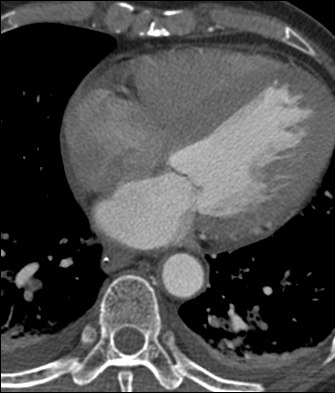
Axial CT angiography image of the chest.
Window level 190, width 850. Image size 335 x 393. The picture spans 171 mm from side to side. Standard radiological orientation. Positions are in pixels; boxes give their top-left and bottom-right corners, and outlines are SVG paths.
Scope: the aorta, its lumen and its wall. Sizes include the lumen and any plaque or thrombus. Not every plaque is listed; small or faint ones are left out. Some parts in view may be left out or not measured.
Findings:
Descending thoracic aorta outline M176 254H186L192 257L202 270L201 286L188 296L170 292L162 277L166 261Z: no aneurysm, dissection or stenosis, 22 x 21 mm.
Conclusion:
No aneurysm, dissection or stenosis here.